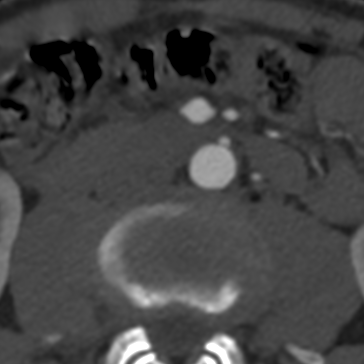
CT angiogram of the abdomen, axial slice.
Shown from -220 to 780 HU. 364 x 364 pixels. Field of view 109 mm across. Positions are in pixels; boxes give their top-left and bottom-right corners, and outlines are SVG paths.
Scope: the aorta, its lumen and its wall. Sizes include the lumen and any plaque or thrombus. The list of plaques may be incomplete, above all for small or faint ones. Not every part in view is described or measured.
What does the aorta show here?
[{"segment": "abdominal aorta", "location": "x1=192 y1=145 x2=235 y2=186", "finding": "normal", "size": "measuring 14 by 13 mm"}]